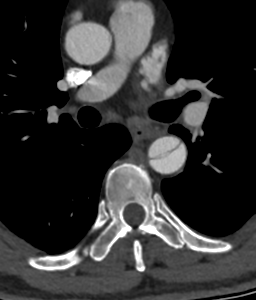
Axial CT angiography image of the chest.
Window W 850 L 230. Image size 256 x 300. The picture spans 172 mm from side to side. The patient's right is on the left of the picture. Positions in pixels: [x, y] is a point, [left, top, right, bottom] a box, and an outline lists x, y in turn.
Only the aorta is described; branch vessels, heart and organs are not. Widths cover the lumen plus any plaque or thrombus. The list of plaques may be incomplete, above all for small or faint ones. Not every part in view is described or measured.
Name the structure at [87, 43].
Lumen of the ascending aorta.
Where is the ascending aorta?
[65, 23, 111, 64].
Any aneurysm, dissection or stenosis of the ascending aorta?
Not aneurysmal, dissected or narrowed.
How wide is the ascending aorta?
32 x 28 mm.
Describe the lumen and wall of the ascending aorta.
Lumen: near 360 HU.
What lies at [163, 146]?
True lumen of the descending aorta.
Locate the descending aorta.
[148, 136, 185, 173].
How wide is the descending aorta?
26 x 25 mm.
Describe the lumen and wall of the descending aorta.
True lumen: outline [163, 136, 173, 136, 179, 141, 176, 146, 166, 154, 148, 156, 148, 150, 151, 144, 156, 139], along the right anterior wall, about 390 HU. False lumen: outline [179, 142, 185, 147, 185, 159, 183, 164, 176, 171, 161, 173, 156, 171, 149, 164, 149, 157, 166, 155, 171, 152], along the left posterior wall, about 420 HU.
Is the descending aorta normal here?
Dissection, with two lumens.
The ascending aorta is spared here and on the rest of the scan: Stanford type B.